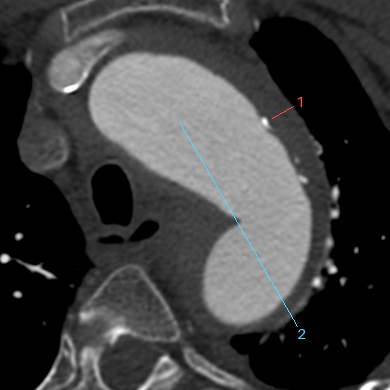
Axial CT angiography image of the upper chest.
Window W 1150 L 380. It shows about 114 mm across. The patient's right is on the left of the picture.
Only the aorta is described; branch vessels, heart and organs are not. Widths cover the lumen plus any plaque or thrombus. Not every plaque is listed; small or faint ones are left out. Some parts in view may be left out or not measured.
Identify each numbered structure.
1. Wall calcification in the aortic arch.
2. Patent lumen of the aortic arch.
Aneurysm in part of the aortic arch. Aortic wall calcification.